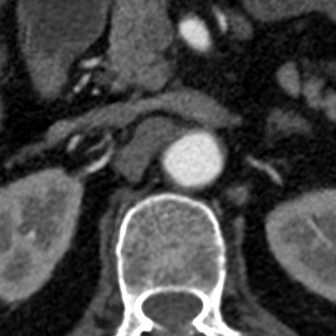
Axial CT angiography image of the aorta.
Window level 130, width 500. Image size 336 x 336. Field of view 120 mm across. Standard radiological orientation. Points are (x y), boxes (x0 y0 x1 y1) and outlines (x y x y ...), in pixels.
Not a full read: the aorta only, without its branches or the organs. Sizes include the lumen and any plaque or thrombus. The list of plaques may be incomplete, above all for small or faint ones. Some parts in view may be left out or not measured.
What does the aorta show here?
Aorta: outline (190 128 211 131 225 151 225 162 219 175 199 190 176 187 162 168 166 147 182 131)
- finding: single lumen, without aneurysm or stenosis
- size: diameter about 22 mm
- lumen: (194 159), about 310 HU